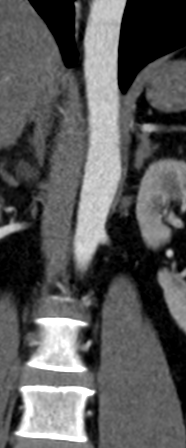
Coronal CT angiogram reformat of the abdominal aorta.
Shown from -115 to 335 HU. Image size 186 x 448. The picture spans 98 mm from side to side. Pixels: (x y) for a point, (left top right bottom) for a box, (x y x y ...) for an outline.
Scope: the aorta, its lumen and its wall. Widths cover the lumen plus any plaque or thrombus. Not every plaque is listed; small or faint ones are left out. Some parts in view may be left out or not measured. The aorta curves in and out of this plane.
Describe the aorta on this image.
Aorta from the descending thoracic part to the abdominal part (75 0 125 262): unremarkable, greatest width here about 20 mm.